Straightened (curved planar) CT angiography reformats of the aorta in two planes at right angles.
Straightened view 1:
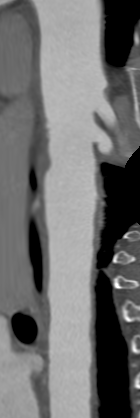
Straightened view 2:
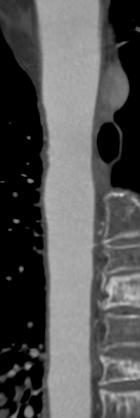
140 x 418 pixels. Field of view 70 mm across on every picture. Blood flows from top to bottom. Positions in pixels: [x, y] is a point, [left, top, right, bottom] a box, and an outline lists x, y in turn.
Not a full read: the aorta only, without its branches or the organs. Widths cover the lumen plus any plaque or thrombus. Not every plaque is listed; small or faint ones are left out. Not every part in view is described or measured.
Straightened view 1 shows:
Aorta from the ascending part to the descending thoracic part [31, 0, 109, 417]: not aneurysmal, dissected or narrowed, greatest width here about 33 mm.
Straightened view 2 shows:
Aorta from the ascending part to the descending thoracic part [35, 0, 101, 417]: single lumen, without aneurysm or stenosis, up to about 31 mm wide on this picture.
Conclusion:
No aneurysm, dissection or stenosis here.